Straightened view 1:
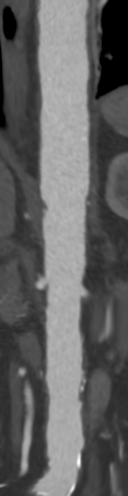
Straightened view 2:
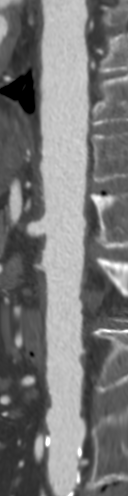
Straightened (curved planar) CT angiogram reformats of the aorta in two planes at right angles.
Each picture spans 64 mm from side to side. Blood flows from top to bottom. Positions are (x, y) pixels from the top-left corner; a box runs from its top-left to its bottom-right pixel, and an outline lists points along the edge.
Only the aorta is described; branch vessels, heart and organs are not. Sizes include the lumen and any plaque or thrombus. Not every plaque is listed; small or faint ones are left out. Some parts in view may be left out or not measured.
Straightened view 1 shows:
Aorta from the descending thoracic part to the abdominal part (35, 0)-(90, 495): single lumen, without aneurysm or stenosis, up to about 25 mm wide on this picture. Wall calcification: (72, 488); (78, 461).
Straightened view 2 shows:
Aorta from the descending thoracic part to the abdominal part (35, 0)-(89, 495): single lumen, without aneurysm or stenosis, up to about 24 mm wide on this picture. Non-calcified plaque or thrombus: (48, 404). Wall calcification: (47, 442); (70, 495); (79, 452).
Summary:
No aneurysm, dissection or stenosis here. Calcified plaque and non-calcified plaque or thrombus.